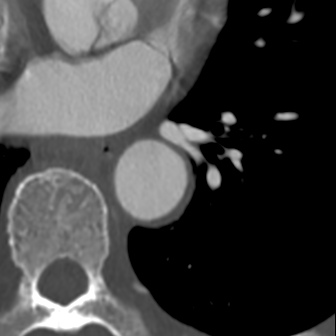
CT angiography of the chest, axial slice.
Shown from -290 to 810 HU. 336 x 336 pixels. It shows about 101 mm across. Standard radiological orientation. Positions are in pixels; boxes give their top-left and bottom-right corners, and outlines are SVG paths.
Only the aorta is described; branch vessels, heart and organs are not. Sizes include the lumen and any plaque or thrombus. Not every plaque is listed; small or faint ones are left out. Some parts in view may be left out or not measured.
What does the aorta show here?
Descending aorta outline M140 141L163 143L183 161L186 171V186L177 204L156 218L134 216L115 193V168L122 154Z: no aneurysm, dissection or stenosis, diameter about 23 mm.